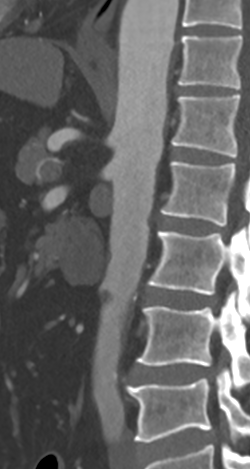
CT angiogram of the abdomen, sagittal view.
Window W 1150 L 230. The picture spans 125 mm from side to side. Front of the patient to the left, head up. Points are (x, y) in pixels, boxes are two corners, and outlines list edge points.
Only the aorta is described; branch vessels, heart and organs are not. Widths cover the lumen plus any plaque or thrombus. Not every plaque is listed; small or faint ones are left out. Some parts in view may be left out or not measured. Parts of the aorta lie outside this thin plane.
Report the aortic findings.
Aorta from the descending thoracic part to the abdominal part outline (127, 0) (179, 3) (173, 33) (176, 47) (169, 57) (165, 82) (163, 148) (146, 219) (148, 243) (134, 305) (119, 340) (115, 385) (122, 415) (101, 415) (94, 395) (95, 356) (111, 259) (114, 199) (109, 162) (114, 150) (109, 134) (115, 121) (119, 28): wider than usual in the abdominal part, greatest width here about 28 mm. Non-calcified plaque or thrombus: (106, 296); (126, 317).